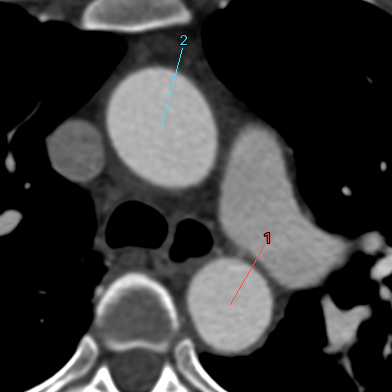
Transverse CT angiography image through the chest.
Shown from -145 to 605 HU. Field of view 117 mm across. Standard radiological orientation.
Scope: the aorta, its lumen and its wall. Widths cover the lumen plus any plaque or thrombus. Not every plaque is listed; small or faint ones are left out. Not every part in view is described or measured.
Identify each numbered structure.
1. Lumen of the descending aorta.
2. Lumen of the ascending aorta.
No aneurysm, dissection or stenosis here.